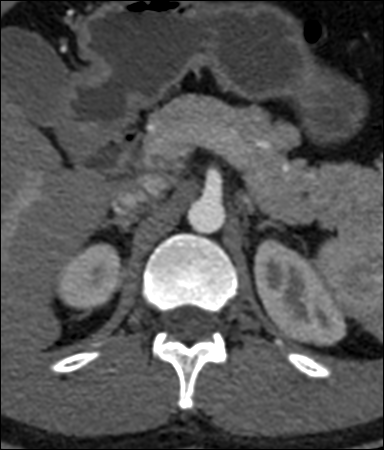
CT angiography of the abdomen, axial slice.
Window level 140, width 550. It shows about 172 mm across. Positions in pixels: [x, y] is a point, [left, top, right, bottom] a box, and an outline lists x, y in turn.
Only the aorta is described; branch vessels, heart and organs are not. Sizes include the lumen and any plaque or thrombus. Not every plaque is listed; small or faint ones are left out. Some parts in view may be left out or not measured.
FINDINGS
Abdominal aorta [189, 191, 222, 231]: normal, about 15 mm wide, cut at a slant.
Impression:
Normal aorta here.